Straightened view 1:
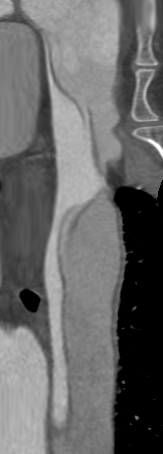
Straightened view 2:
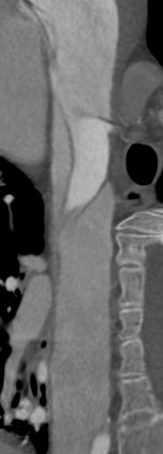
CT angiogram: the aorta straightened along its center line, two perpendicular views.
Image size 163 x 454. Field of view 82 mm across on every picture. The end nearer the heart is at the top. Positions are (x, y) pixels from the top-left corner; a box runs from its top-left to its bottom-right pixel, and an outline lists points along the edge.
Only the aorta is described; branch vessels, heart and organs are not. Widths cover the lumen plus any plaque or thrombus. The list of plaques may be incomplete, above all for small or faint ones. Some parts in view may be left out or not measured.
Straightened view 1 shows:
Aorta from the ascending part to the descending thoracic part (20, 0)-(121, 453): dissected, though this cut is not the best view of it, only partly in this plane. True lumen: (80, 161), near 390 HU. False lumen: (87, 44); (90, 258).
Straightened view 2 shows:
Aorta from the ascending part to the descending thoracic part (23, 0)-(119, 453): part of a dissection that this cut does not show well, cut off-center by this plane. True lumen: (89, 136). False lumen: (84, 74), about 230 HU.
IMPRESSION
Dissection of the ascending aorta, aortic arch and descending aorta is only partly shown here. On the whole scan this is Stanford type A; other images show the ascending aorta better.